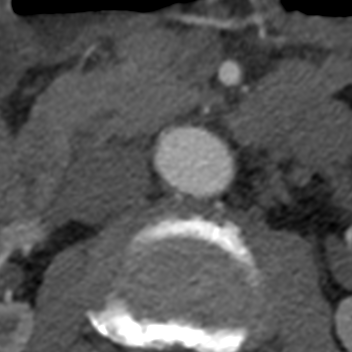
Transverse CT angiography image through the abdomen.
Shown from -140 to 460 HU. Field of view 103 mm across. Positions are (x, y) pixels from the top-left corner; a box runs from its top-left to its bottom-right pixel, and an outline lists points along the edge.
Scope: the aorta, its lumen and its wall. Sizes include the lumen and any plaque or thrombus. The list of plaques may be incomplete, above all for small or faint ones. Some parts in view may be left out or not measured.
Findings:
Abdominal aorta (159, 130)-(229, 193): no aneurysm, dissection or stenosis, measuring 22 by 18 mm.
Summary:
No aneurysm, dissection or stenosis here.